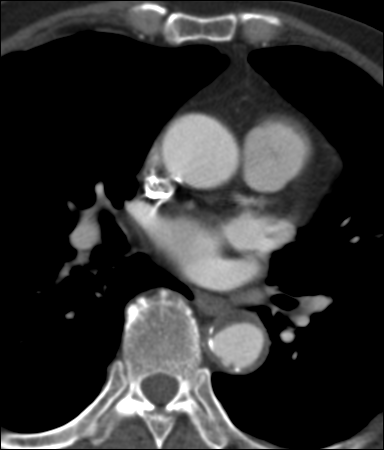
Axial CT angiography image of the chest.
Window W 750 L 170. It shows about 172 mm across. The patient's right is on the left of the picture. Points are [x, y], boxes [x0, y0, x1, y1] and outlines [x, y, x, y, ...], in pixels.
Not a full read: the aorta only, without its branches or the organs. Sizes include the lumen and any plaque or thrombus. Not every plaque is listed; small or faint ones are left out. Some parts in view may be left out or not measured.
FINDINGS
Ascending aorta [162, 116, 237, 186]: no aneurysm, dissection or stenosis, measuring 34 by 32 mm. Wall calcification: [178, 179], on the right posterior side.
Descending thoracic aorta [207, 314, 266, 371]: not aneurysmal, dissected or narrowed, diameter about 26 mm. Contrast-filled lumen: outline [235, 323, 254, 324, 263, 332, 264, 341, 260, 353, 255, 361, 245, 368, 233, 368, 232, 364, 225, 366, 216, 356, 218, 349, 213, 336], about 320 HU. Non-calcified plaque or thrombus: outline [229, 314, 249, 315, 256, 323, 236, 321, 216, 330, 214, 325], on the anterior side. Wall calcification: [210, 343], along the right wall.
Impression:
No aneurysm, dissection or stenosis here. Atherosclerosis, with calcified plaque and non-calcified plaque or thrombus.